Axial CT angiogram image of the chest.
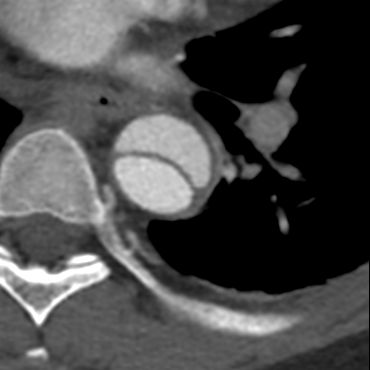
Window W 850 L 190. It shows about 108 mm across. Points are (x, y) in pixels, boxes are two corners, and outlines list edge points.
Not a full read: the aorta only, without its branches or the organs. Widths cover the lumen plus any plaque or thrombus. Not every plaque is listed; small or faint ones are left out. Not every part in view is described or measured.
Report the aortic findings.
Descending thoracic aorta: (113, 115)-(208, 213)
- finding: dissection
- size: measuring 29 by 28 mm
- true lumen: (154, 185), on the posterior side, near 430 HU
- false lumen: (166, 137), along the anterior wall, about 370 HU